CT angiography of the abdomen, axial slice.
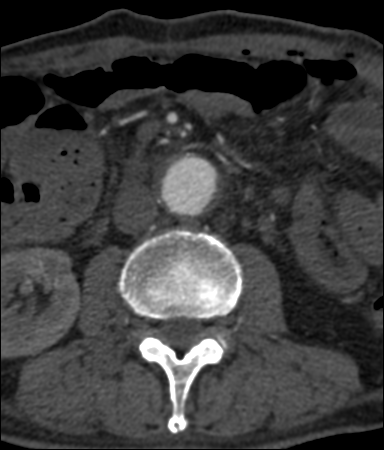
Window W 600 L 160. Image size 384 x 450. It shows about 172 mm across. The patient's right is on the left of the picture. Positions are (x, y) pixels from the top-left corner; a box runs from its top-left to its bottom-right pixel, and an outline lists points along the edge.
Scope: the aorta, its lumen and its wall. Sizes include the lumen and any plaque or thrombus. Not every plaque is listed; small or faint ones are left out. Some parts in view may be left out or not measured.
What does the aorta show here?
Abdominal aorta: (155, 153)-(219, 216)
- finding: wider than usual
- size: diameter about 29 mm
- lumen: outline (186, 153) (192, 153) (197, 158) (209, 162) (216, 172) (212, 198) (197, 215) (170, 212) (161, 197) (162, 179) (167, 169)
- non-calcified wall material: outline (175, 155) (179, 155) (179, 158) (174, 159) (165, 170) (160, 181) (159, 195) (156, 195) (155, 175) (159, 167), on the right anterior side; (211, 204), on the left posterior side